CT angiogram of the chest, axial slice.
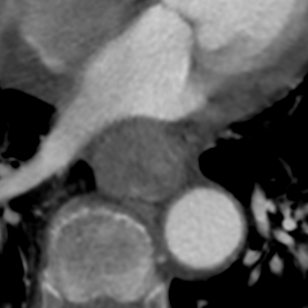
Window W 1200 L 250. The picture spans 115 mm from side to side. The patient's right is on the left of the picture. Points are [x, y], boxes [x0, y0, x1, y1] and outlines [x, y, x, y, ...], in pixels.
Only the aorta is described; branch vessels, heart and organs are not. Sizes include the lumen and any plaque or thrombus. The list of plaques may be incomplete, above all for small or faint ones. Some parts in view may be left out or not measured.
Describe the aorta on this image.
Descending thoracic aorta: [167, 189, 240, 266]
- finding: not aneurysmal, dissected or narrowed
- size: 29 x 27 mm